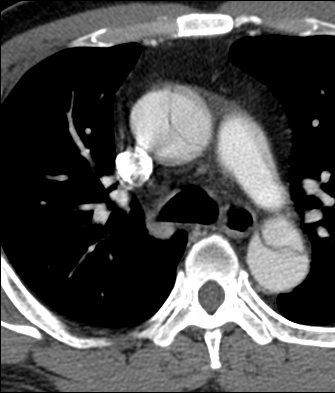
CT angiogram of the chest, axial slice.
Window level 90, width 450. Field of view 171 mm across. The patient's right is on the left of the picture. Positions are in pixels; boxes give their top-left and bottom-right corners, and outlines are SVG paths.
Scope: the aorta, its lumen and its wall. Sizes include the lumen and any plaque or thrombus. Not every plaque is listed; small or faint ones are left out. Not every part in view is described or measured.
Aorta:
Ascending aorta x1=131 y1=86 x2=210 y2=160: dissected, with a true and a false lumen, 42 x 38 mm. True lumen: (x=192, y=121), on the left anterior side, about 200 HU. False lumen: outline M143 97L168 115L165 122L184 139L202 143V150L191 159L182 160L161 158L156 154V146L145 152L146 143L151 139L145 132L136 139L131 127L132 108Z, along the right posterior wall, near 220 HU.
Descending aorta x1=248 y1=217 x2=307 y2=291: dissection, with two lumens, 38 x 30 mm. True lumen: outline M278 217L285 219L296 230L303 246L301 252L297 249L290 251L288 245H283L281 248L276 247L263 237L262 230L265 228V224Z, along the anterior wall. False lumen: outline M256 234L261 244L273 252L283 249L306 256V274L294 286L287 290L270 291L266 287L263 288L254 278L248 264V253L250 243Z, along the posterior wall, about 200 HU.
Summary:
Dissection of the ascending aorta and descending aorta. The ascending aorta is involved: Stanford type A.